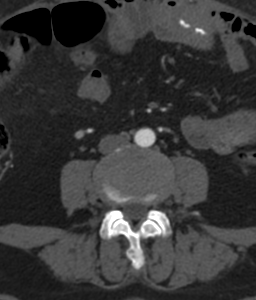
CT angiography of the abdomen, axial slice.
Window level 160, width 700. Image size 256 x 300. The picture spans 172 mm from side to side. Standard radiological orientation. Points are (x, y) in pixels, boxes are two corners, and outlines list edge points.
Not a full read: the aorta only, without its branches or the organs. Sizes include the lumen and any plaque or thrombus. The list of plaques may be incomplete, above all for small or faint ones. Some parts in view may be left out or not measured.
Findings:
Abdominal aorta (136, 130)-(153, 145): single lumen, without aneurysm or stenosis, 12 x 11 mm. Contrast-filled lumen: about 330 HU.
Summary:
No aneurysm, dissection or stenosis here.